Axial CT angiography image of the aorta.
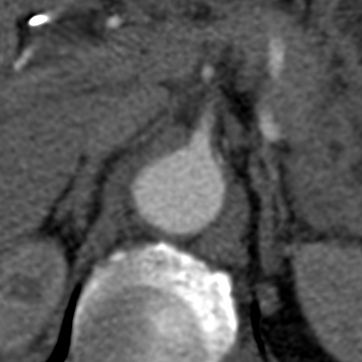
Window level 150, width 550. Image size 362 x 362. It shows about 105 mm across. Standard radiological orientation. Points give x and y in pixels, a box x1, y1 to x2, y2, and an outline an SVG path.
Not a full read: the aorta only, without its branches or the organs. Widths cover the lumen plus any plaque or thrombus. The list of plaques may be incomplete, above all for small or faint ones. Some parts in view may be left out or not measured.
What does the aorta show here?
Aorta x1=129 y1=148 x2=223 y2=236: no aneurysm, dissection or stenosis, about 26 mm across. Lumen: near 220 HU. Non-calcified plaque or thrombus: (x=146, y=224), on the right posterior side, about 70 HU.